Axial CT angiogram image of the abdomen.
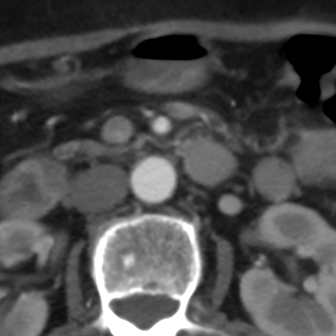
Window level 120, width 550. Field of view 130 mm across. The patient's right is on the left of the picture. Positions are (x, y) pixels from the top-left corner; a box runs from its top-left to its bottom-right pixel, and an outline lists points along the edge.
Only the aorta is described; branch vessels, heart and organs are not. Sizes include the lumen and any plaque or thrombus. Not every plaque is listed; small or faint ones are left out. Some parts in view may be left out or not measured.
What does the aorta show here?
Abdominal aorta: outline (149, 158) (164, 160) (174, 174) (169, 193) (160, 200) (142, 198) (133, 187) (133, 172)
- finding: single lumen, without aneurysm or stenosis
- size: about 16 mm across